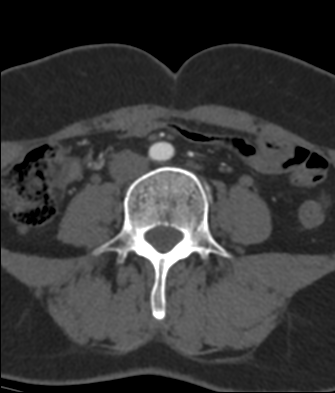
Transverse CT angiogram image through the abdomen.
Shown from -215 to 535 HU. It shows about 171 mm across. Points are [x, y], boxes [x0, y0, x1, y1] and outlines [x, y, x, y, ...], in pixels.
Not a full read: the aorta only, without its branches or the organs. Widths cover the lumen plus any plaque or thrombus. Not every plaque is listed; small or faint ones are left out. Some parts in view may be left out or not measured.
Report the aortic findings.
Abdominal aorta outline [157, 144, 167, 144, 171, 148, 171, 153, 164, 159, 155, 158, 152, 155, 152, 148]: normal, short axis about 8 mm (oblique cut). Contrast-filled lumen: about 330 HU.